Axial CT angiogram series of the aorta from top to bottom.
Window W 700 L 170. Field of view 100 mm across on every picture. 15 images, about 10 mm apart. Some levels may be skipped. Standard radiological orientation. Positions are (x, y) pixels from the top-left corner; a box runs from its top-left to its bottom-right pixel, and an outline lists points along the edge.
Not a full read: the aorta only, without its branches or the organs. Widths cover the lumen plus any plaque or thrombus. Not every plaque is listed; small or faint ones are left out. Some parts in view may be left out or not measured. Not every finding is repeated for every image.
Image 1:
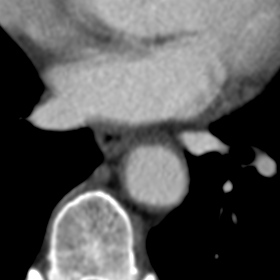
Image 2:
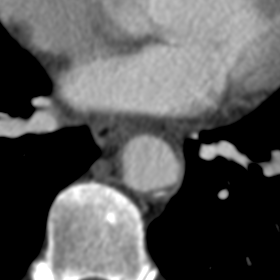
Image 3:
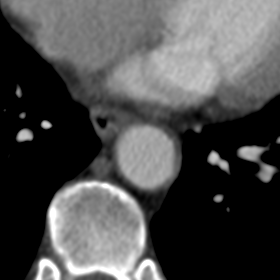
Image 3. Descending thoracic aorta (116, 124)-(180, 189): not aneurysmal, dissected or narrowed, diameter about 24 mm. Non-calcified wall material: (176, 162), on the left side.
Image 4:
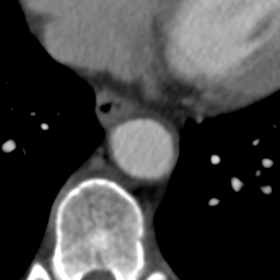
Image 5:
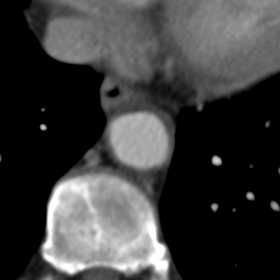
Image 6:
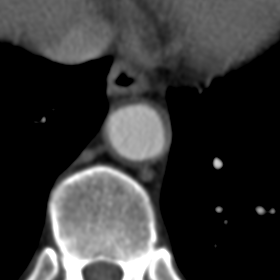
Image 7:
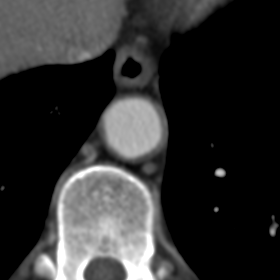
Image 5. Descending thoracic aorta (110, 105)-(171, 168): no aneurysm, dissection or stenosis, diameter about 23 mm. Non-calcified wall material: (147, 109), on the anterior side.
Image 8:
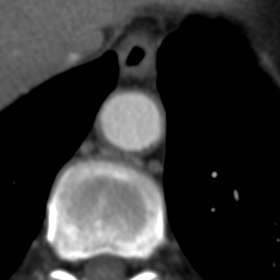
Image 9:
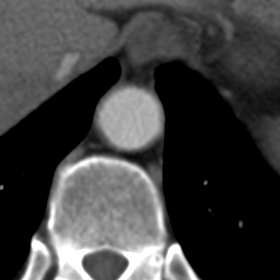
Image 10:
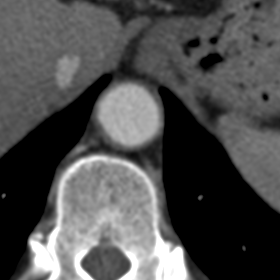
Image 10. Aorta (95, 81)-(162, 146): no aneurysm, dissection or stenosis, about 24 mm across. Non-calcified wall material: (154, 94), on the left anterior side.
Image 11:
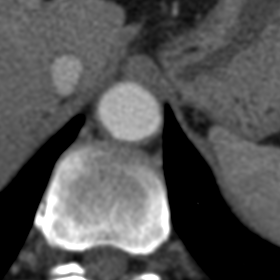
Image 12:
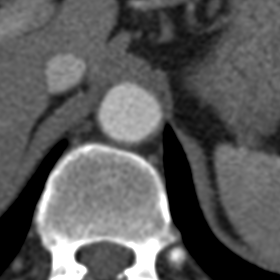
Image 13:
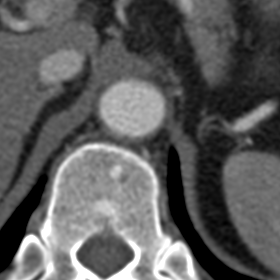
Image 12. Aorta (99, 83)-(162, 146): single lumen, without aneurysm or stenosis, 24 x 22 mm. Non-calcified wall material: (150, 137), on the left posterior side.
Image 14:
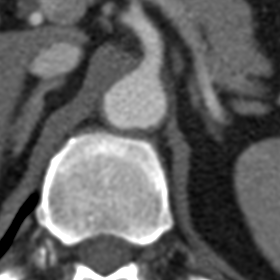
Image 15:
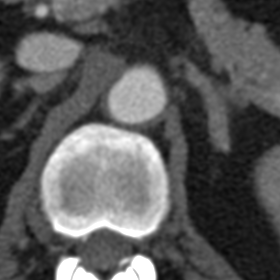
Image 15. Aorta (104, 68)-(165, 129): no aneurysm, dissection or stenosis, diameter about 22 mm.
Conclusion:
No aneurysm, dissection or stenosis on these images. Non-calcified plaque or thrombus.